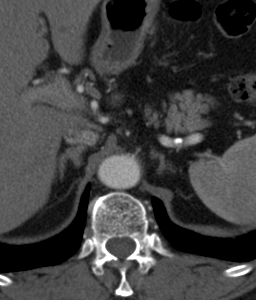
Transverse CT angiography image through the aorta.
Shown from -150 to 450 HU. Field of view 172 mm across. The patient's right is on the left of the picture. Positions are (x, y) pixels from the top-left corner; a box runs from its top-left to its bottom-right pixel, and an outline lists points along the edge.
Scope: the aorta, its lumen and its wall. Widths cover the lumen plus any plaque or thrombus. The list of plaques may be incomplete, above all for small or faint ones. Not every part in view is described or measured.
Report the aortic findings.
Aorta outline (113, 156) (131, 157) (136, 163) (138, 177) (132, 185) (115, 187) (107, 184) (101, 179) (99, 175) (100, 166) (105, 160): not aneurysmal, dissected or narrowed, short axis about 21 mm (oblique cut).